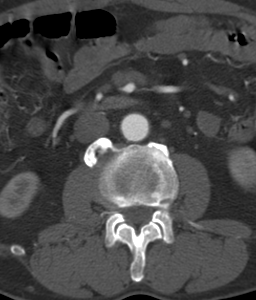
CT angiography of the abdomen, axial slice.
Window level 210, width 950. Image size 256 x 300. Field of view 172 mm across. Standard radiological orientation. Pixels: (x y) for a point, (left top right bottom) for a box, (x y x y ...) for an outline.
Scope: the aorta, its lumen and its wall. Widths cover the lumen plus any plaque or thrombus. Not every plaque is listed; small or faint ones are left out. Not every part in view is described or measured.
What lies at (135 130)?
Contrast-filled lumen of the abdominal aorta.
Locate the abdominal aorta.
(122 114 147 140).
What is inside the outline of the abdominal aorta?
Contrast-filled lumen: near 440 HU.
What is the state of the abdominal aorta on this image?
No aneurysm, dissection or stenosis.
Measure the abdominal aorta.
About 18 mm across.